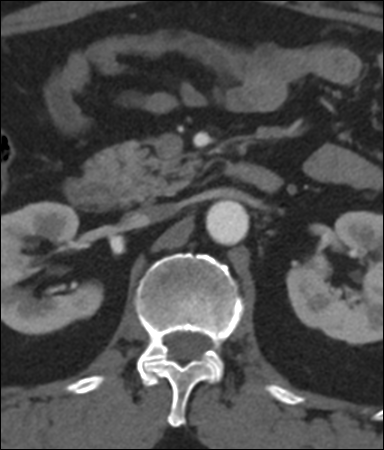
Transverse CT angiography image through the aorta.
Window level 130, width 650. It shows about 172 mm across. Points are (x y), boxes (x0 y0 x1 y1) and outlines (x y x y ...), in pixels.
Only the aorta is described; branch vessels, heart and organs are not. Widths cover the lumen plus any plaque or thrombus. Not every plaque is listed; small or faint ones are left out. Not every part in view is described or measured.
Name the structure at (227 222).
Patent lumen of the aorta.
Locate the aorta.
(207 203 246 242).
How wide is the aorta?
18 x 18 mm.
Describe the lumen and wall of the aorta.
Patent lumen: near 280 HU.
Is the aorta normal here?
Single lumen, without aneurysm or stenosis.